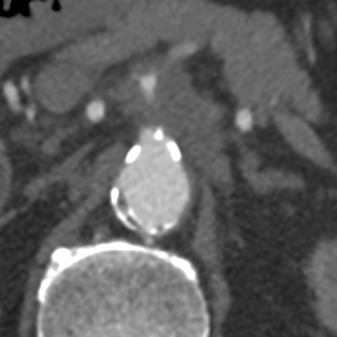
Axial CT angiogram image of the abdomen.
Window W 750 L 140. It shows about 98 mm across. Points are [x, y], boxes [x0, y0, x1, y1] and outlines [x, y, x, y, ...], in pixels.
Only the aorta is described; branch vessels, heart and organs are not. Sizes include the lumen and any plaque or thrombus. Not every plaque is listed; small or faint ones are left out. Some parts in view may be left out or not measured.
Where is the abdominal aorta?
[109, 142, 189, 235].
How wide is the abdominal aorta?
Measuring 28 by 24 mm.
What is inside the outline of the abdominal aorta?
Lumen: outline [144, 142, 163, 144, 187, 182, 187, 200, 180, 211, 160, 224, 149, 224, 146, 216, 137, 212, 139, 204, 131, 203, 120, 185, 123, 170, 148, 150]. Wall calcification: [114, 193], along the right wall; [133, 153], on the right anterior side; [176, 154], along the left anterior wall.
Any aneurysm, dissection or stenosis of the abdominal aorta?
Mildly dilated; no dissection or stenosis.